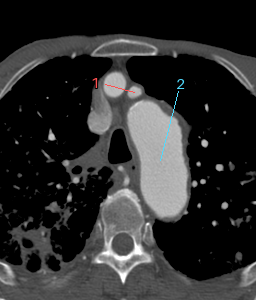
CT angiography of the upper chest, axial slice.
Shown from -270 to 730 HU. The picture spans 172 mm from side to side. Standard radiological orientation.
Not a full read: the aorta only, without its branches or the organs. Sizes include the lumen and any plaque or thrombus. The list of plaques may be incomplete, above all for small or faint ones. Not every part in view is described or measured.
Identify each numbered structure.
1. Branch artery.
2. Lumen of the aortic arch.
In the parts described, no aneurysm, dissection or stenosis here. Calcified plaque.